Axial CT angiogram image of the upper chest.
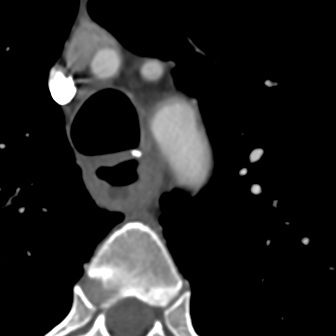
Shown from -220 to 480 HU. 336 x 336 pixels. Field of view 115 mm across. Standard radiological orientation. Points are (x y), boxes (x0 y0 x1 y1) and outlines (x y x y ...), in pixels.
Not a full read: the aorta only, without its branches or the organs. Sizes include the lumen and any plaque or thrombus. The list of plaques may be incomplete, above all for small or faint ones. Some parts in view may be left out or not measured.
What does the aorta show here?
Aortic arch: outline (167 104 186 104 193 111 194 128 204 145 204 174 197 180 187 180 174 168 152 132 156 113)
- finding: single lumen, without aneurysm or stenosis
- size: only partly in this plane